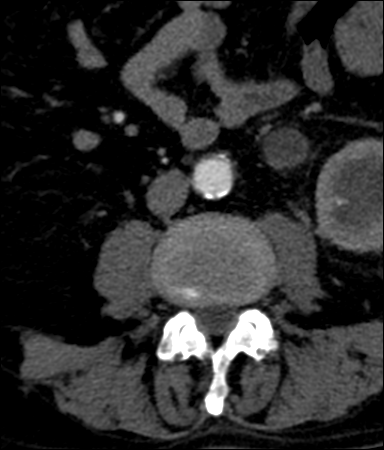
Transverse CT angiography image through the abdomen.
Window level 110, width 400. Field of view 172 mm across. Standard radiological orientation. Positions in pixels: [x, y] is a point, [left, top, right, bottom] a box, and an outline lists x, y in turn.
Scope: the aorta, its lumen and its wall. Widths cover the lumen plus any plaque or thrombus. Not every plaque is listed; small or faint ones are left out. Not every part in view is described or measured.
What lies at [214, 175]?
Lumen of the abdominal aorta.
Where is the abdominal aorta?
[195, 156, 230, 197].
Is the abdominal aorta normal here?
Single lumen, without aneurysm or stenosis.
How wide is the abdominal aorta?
19 x 16 mm.
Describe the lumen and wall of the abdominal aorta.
Lumen: about 210 HU. Wall calcification: [209, 196], on the posterior side; [223, 193], along the left posterior wall.